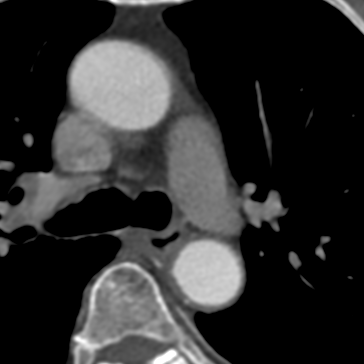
CT angiogram of the chest, axial slice.
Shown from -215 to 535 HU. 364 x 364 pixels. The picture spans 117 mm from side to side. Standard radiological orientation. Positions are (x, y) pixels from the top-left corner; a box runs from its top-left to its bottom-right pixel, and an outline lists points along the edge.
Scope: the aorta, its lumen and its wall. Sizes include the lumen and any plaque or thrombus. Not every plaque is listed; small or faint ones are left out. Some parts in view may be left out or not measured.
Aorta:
Ascending aorta (70, 42)-(169, 128): no aneurysm, dissection or stenosis, 34 x 28 mm.
Descending aorta (172, 240)-(242, 305): no aneurysm, dissection or stenosis, measuring 23 by 21 mm. Patent lumen: about 370 HU.
IMPRESSION
No aneurysm, dissection or stenosis here.